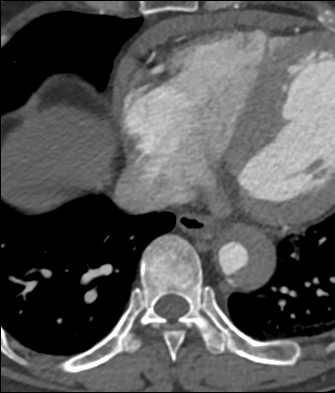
CT angiogram of the chest, axial slice.
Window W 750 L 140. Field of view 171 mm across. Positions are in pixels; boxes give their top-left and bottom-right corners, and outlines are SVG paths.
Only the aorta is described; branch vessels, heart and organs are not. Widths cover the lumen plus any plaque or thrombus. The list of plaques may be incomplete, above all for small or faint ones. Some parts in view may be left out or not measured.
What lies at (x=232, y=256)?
True lumen of the descending thoracic aorta.
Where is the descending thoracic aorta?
x1=215 y1=224 x2=274 y2=287.
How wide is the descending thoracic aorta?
About 32 mm across.
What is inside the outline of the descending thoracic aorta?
True lumen: outline M230 242H236L245 249L247 261L239 269L227 274L221 266L219 251Z, on the right side, near 330 HU. False lumen: (x=259, y=259), around most of the circumference, near 80 HU.
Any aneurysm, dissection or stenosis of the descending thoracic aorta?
Dissection, with two lumens.